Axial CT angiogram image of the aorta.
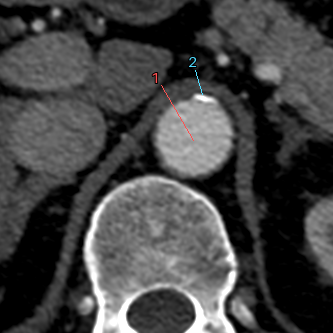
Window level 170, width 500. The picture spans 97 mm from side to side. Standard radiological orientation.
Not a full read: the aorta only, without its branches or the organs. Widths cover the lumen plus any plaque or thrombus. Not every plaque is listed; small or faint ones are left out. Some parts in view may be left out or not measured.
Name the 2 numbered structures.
1. Patent lumen of the aorta.
2. Calcified plaque in the aorta.
No aneurysm, dissection or stenosis here. Atherosclerosis, with calcified plaque.